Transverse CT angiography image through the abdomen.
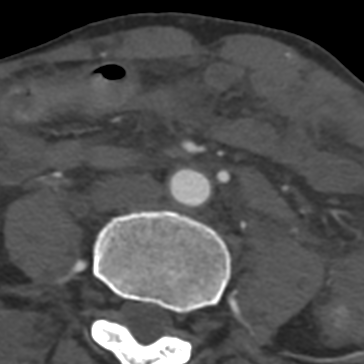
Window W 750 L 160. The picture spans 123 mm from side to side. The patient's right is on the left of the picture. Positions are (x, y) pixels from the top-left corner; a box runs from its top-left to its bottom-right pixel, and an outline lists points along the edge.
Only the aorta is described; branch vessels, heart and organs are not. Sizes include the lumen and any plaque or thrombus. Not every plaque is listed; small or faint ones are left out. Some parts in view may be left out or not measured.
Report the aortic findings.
Abdominal aorta outline (180, 170) (198, 172) (208, 180) (208, 196) (201, 203) (188, 205) (173, 196) (171, 179): no aneurysm, dissection or stenosis, diameter about 13 mm. Contrast-filled lumen: about 310 HU.